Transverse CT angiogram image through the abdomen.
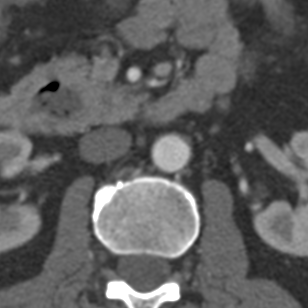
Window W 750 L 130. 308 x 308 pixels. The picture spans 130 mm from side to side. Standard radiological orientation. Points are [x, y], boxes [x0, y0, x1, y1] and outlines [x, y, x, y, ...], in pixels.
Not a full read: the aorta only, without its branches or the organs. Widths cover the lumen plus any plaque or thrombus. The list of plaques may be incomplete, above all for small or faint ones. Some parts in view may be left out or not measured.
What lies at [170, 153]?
Contrast-filled lumen of the abdominal aorta.
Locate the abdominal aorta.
Outline [167, 137, 180, 140, 188, 148, 185, 161, 177, 169, 165, 169, 154, 158, 157, 143].
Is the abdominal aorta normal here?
No aneurysm, dissection or stenosis.
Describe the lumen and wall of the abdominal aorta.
Contrast-filled lumen: about 280 HU.
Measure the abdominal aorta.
About 14 mm across.